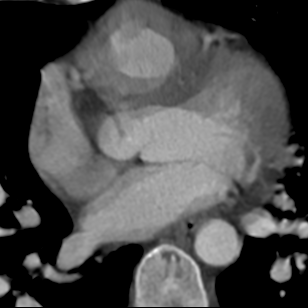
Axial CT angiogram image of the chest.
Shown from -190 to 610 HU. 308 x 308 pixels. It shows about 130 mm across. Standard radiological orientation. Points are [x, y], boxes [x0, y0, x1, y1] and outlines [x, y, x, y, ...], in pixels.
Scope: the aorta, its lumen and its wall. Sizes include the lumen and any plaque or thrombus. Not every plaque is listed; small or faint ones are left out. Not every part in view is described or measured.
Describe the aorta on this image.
Proximal ascending aorta [106, 136]: no dissection or stenosis seen.
Descending thoracic aorta [195, 219, 239, 264]: not aneurysmal, dissected or narrowed, 19 x 18 mm. Contrast-filled lumen: near 350 HU.